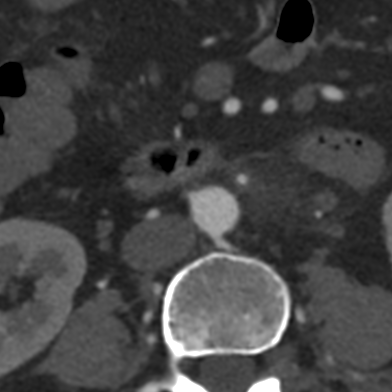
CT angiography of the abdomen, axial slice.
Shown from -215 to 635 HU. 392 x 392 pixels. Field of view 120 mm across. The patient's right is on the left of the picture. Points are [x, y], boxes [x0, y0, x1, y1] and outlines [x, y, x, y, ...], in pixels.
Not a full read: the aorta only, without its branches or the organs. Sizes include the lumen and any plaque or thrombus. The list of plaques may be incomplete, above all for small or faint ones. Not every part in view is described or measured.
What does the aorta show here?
Abdominal aorta: outline [210, 187, 224, 190, 237, 205, 235, 221, 221, 234, 203, 230, 192, 214, 192, 196]
- finding: single lumen, without aneurysm or stenosis
- size: 15 x 14 mm